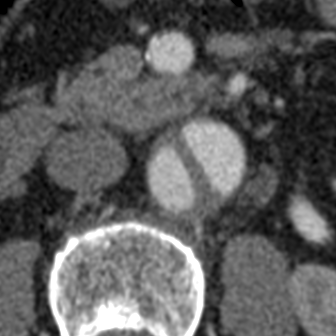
Transverse CT angiography image through the abdomen.
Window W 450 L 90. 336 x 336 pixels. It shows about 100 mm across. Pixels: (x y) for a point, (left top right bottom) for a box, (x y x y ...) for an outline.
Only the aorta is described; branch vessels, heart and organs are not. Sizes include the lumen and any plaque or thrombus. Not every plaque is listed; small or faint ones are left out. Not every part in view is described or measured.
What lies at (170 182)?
False lumen of the abdominal aorta.
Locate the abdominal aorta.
Outline (191 123 225 125 241 145 244 168 239 182 205 212 175 214 162 207 148 191 146 161 161 139).
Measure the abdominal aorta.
31 x 25 mm.
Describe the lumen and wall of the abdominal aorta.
True lumen: outline (191 123 225 125 237 137 244 168 239 182 227 194 211 186 202 164 193 155 193 148 182 133), along the left anterior wall. False lumen: outline (162 148 171 148 176 153 191 181 194 198 182 210 167 210 152 193 150 164), on the right posterior side, about 180 HU. Non-calcified wall material: outline (175 132 183 135 210 187 221 193 212 207 198 214 183 212 195 198 188 170 172 147 158 145).
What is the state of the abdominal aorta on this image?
Dissection, with two lumens.